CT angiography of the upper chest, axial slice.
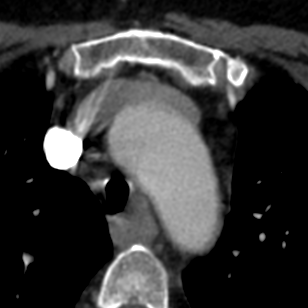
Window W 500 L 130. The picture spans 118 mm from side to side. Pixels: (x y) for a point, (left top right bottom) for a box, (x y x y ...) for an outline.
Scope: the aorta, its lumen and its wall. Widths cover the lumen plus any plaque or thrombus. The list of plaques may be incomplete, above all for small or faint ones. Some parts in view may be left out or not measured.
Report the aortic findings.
Aortic arch (109 100 216 249): single lumen, without aneurysm or stenosis, cut lengthwise, about 30 mm wide. Lumen: about 200 HU.